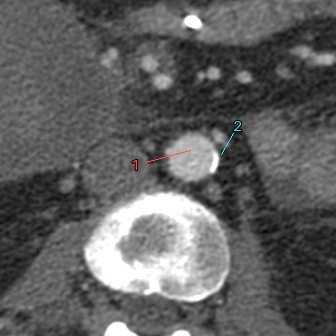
Axial CT angiography image of the abdomen.
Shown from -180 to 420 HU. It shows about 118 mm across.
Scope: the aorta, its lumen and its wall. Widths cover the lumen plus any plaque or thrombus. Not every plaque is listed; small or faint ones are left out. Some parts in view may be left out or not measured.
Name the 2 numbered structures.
1. Lumen of the abdominal aorta.
2. Wall calcification in the abdominal aorta.
No aneurysm, dissection or stenosis here. Aortic wall calcification.